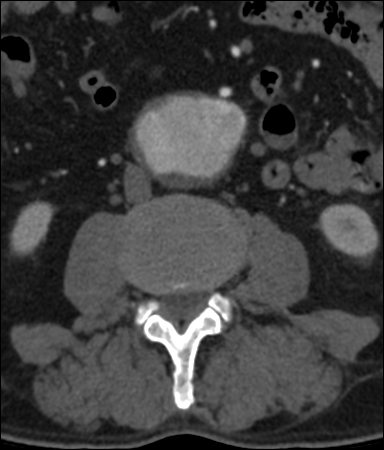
Transverse CT angiography image through the abdomen.
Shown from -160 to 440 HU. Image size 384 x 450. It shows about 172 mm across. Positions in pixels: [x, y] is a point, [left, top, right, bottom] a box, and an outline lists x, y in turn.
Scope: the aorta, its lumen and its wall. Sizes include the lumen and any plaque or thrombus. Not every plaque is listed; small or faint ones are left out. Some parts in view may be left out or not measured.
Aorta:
Abdominal aorta outline [168, 93, 191, 93, 214, 101, 224, 101, 233, 104, 243, 115, 242, 131, 227, 165, 205, 183, 177, 185, 162, 182, 153, 177, 135, 155, 134, 127, 140, 112, 153, 99]: aneurysmal, about 42 mm wide, cut at a slant. Patent lumen: outline [174, 98, 224, 101, 233, 104, 243, 115, 243, 127, 237, 142, 224, 152, 227, 153, 227, 159, 209, 176, 179, 170, 156, 171, 147, 161, 138, 140, 139, 124, 147, 113, 159, 111]. Non-calcified plaque or thrombus: outline [168, 93, 175, 93, 171, 101, 159, 110, 148, 111, 138, 119, 140, 112, 153, 99], on the right anterior side; outline [134, 140, 138, 141, 146, 161, 157, 173, 179, 171, 191, 176, 209, 177, 213, 173, 216, 173, 216, 176, 198, 185, 162, 182, 140, 164, 135, 155], along the right posterior wall.
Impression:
Aneurysm of the abdominal aorta. Non-calcified plaque or thrombus.